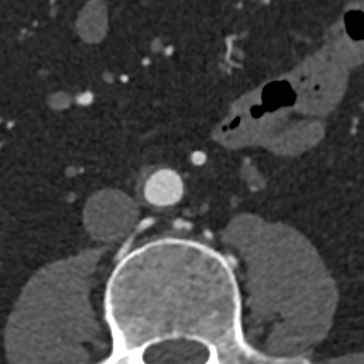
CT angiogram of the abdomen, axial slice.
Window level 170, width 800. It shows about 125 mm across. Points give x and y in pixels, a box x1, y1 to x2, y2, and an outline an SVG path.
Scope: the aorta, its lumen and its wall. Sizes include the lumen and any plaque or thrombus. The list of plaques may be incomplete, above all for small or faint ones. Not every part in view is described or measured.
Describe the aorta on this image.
Abdominal aorta: x1=142 y1=167 x2=182 y2=205
- finding: not aneurysmal, dissected or narrowed
- size: about 14 mm across